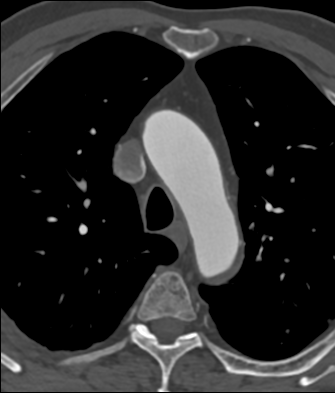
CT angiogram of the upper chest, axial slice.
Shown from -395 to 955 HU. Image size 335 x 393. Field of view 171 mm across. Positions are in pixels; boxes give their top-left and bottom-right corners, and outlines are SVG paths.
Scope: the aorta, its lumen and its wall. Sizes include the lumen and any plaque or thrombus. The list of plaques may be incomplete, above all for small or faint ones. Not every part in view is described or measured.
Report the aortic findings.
Aortic arch outline M163 110L179 113L193 122L205 135L218 161L223 194L237 232L243 239L239 263L230 275L220 281H210L203 277L195 267V245L189 223L178 200L157 172L145 149L143 141L145 122L154 113Z: no aneurysm, dissection or stenosis, seen along its length, about 30 mm in width. Non-calcified wall material: outline M237 251L240 252V261L235 270L220 281H210L207 277L225 270L232 263Z, near 50 HU.